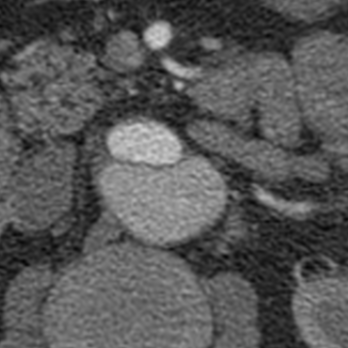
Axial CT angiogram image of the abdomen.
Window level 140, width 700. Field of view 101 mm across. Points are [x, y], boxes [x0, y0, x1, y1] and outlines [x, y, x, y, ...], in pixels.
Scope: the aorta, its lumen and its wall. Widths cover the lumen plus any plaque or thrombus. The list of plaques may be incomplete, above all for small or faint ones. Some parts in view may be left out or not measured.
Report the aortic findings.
Abdominal aorta [94, 115, 227, 247]: dissection, short axis about 32 mm (oblique cut). True lumen: [143, 143], on the anterior side, about 270 HU. False lumen: [165, 208], on the posterior side, about 190 HU. Non-calcified plaque or thrombus: outline [103, 132, 107, 133, 105, 141, 115, 160, 96, 179, 94, 157], on the right anterior side; outline [179, 132, 194, 147, 205, 151, 206, 157, 184, 160, 176, 135], on the left anterior side; outline [221, 210, 224, 217, 220, 226, 206, 240, 189, 247, 165, 247, 166, 241, 182, 239, 210, 223], on the left posterior side.